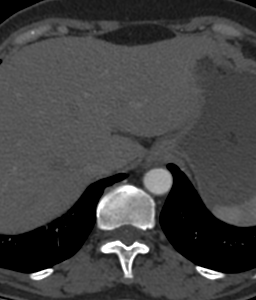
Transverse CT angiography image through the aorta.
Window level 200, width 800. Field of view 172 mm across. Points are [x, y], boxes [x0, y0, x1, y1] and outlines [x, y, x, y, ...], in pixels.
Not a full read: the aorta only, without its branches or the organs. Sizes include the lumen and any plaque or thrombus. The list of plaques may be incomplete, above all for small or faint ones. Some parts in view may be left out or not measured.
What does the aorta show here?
Aorta: [146, 169, 170, 192]
- finding: unremarkable
- size: about 16 mm across
- patent lumen: about 310 HU